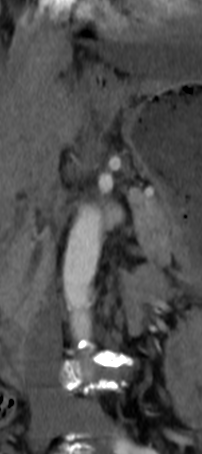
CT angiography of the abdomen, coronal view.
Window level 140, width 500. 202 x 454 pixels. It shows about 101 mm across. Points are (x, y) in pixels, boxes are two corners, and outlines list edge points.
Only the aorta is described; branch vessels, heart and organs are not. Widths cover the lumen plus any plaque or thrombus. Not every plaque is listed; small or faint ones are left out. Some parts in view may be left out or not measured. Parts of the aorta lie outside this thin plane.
Aorta:
Abdominal aorta (64, 207)-(99, 350): single lumen, without aneurysm or stenosis, up to about 15 mm wide on this picture. Wall calcification: (82, 344).
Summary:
No aneurysm, dissection or stenosis here. Atherosclerosis, with calcified plaque.